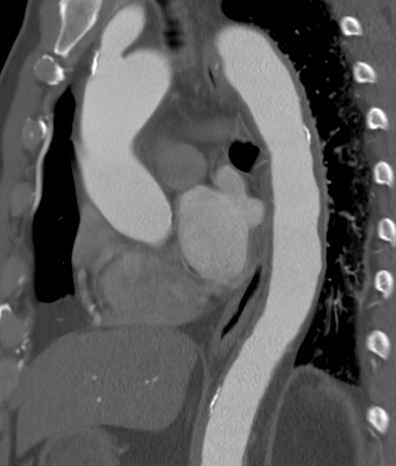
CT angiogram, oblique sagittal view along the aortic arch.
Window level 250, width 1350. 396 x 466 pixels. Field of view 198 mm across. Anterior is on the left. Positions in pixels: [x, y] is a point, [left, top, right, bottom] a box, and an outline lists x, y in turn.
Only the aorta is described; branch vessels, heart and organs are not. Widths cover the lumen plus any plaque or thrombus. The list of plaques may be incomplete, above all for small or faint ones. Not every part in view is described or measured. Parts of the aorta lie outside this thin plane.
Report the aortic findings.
Ascending aorta: [79, 45, 169, 186]
- finding: slightly wide (borderline), with no dissection or stenosis
- size: up to about 36 mm wide on this picture
- wall calcification: [96, 64]
Aorta from the arch to the diaphragm: outline [231, 27, 264, 37, 298, 79, 298, 102, 316, 145, 310, 151, 318, 153, 311, 155, 319, 161, 321, 267, 308, 310, 257, 401, 245, 465, 202, 465, 212, 400, 266, 307, 274, 251, 271, 151, 218, 61, 218, 37]
- finding: single lumen, without aneurysm or stenosis
- size: greatest width here about 27 mm
- non-calcified wall material: [304, 113]; [313, 146]; [316, 168]
- wall calcification: [212, 403]